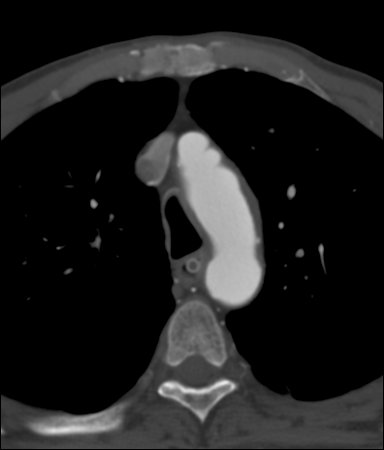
Transverse CT angiography image through the upper chest.
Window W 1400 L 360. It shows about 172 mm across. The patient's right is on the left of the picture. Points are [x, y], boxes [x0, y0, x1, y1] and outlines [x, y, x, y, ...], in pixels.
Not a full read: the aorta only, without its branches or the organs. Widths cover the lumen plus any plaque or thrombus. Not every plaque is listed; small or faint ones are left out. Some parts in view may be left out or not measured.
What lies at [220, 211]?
Patent lumen of the aortic arch.
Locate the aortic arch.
Outline [195, 144, 209, 144, 221, 155, 221, 162, 236, 174, 258, 235, 255, 256, 261, 267, 260, 282, 252, 296, 239, 305, 228, 305, 216, 299, 206, 287, 206, 265, 213, 257, 213, 245, 189, 206, 179, 167, 179, 150].
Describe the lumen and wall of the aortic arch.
Patent lumen: near 650 HU.
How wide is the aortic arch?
Seen along its length, about 24 mm in width.
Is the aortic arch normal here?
Single lumen, without aneurysm or stenosis.